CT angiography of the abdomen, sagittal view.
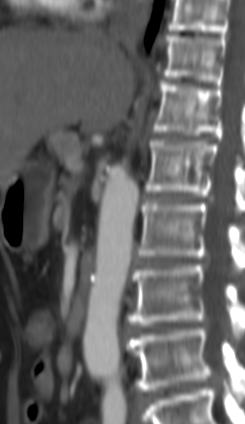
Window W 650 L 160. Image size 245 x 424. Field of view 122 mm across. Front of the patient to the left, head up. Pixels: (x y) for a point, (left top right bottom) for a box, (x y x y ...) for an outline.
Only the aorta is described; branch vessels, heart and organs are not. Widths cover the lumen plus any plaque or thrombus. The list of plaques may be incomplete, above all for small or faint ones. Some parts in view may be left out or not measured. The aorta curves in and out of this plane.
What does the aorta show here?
Abdominal aorta: outline (109 168 123 169 126 177 136 186 137 198 131 223 129 263 118 300 115 321 119 352 116 373 115 377 100 377 89 369 83 339 92 288 86 279 97 272 99 222 102 201 110 177)
- finding: single lumen, without aneurysm or stenosis
- size: up to about 17 mm wide on this picture
- calcified plaque: (92 278)